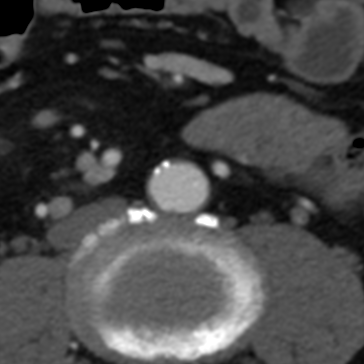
Axial CT angiogram image of the abdomen.
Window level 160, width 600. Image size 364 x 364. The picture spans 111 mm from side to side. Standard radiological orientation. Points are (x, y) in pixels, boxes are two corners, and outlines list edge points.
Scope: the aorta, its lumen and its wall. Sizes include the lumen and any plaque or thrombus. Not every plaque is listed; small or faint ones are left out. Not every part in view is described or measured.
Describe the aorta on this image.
Abdominal aorta (146, 157)-(204, 211): not aneurysmal, dissected or narrowed, measuring 18 by 16 mm. Lumen: near 240 HU.